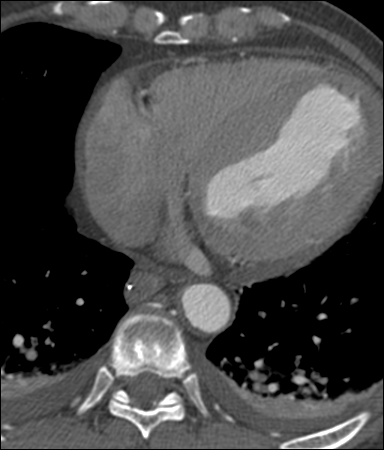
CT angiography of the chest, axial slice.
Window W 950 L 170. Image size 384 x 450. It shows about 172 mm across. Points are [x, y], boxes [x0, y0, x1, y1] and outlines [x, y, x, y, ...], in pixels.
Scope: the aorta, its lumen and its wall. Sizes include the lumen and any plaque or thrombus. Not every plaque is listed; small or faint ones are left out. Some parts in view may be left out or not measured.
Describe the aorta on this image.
Descending aorta: [180, 285, 228, 330]
- finding: single lumen, without aneurysm or stenosis
- size: diameter about 22 mm
- lumen: near 340 HU